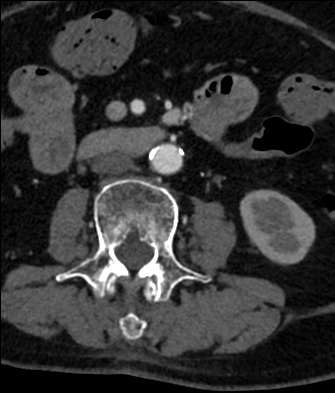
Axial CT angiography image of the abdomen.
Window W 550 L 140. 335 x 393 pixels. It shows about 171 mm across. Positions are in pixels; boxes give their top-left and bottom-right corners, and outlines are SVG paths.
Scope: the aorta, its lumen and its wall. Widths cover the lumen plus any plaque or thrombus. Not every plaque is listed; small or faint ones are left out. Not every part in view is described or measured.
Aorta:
Abdominal aorta x1=149 y1=144 x2=184 y2=173: single lumen, without aneurysm or stenosis, 18 x 15 mm. Calcified plaque: (x=152, y=153), along the right wall; (x=181, y=152), along the left wall.
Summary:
No aneurysm, dissection or stenosis here. Atherosclerosis, with calcified plaque.